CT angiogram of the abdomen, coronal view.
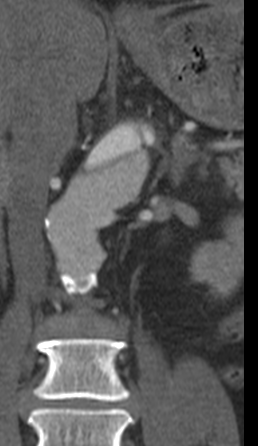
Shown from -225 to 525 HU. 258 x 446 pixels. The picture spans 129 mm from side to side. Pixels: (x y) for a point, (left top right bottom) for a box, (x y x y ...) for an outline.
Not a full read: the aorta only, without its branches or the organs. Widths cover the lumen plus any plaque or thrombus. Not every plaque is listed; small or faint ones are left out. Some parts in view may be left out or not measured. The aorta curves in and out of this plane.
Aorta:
Abdominal aorta outline (128 118 143 119 164 140 149 150 153 161 138 196 117 212 110 226 98 231 104 258 96 293 75 297 66 291 58 273 45 217 71 183 72 167 98 139): dissection, with two lumens, up to about 32 mm wide on this picture. True lumen: outline (129 123 138 133 140 126 145 125 154 141 147 144 142 135 139 152 129 151 115 161 108 161 105 166 93 166 89 170 85 164 97 143 114 128), about 280 HU. False lumen: (78 251), about 180 HU. Non-calcified wall material: outline (83 157 86 158 84 167 88 169 88 173 81 173 73 178 72 175 75 172 72 168 76 167); outline (128 118 141 118 143 122 140 125 133 125 127 121); outline (156 136 160 138 160 141 156 148 149 150 151 152 149 156 153 161 148 164 148 156 140 145 144 142 150 146). Wall calcification: (47 223); (66 280).
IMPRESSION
Dissection of the abdominal aorta. Aortic wall calcification.